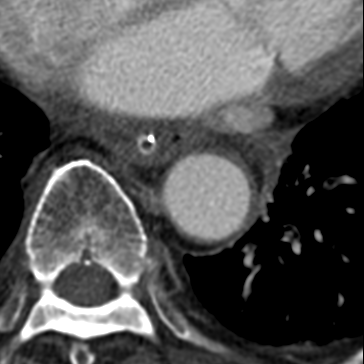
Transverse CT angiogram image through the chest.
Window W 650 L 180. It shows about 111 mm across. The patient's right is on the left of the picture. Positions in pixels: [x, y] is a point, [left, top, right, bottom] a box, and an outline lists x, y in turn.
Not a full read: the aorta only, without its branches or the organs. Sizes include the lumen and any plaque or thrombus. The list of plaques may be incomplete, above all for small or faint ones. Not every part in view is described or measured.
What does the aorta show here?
Descending thoracic aorta [158, 144, 255, 242]: not aneurysmal, dissected or narrowed, about 30 mm across. Lumen: outline [206, 154, 222, 157, 239, 168, 249, 189, 242, 224, 218, 239, 200, 238, 184, 231, 171, 218, 162, 195, 169, 173, 178, 162, 191, 155]. Non-calcified wall material: outline [195, 144, 218, 144, 240, 155, 253, 175, 255, 189, 250, 190, 239, 167, 207, 152, 178, 161, 168, 173, 165, 185, 159, 187, 160, 175, 169, 160], along the anterior wall, about 50 HU.